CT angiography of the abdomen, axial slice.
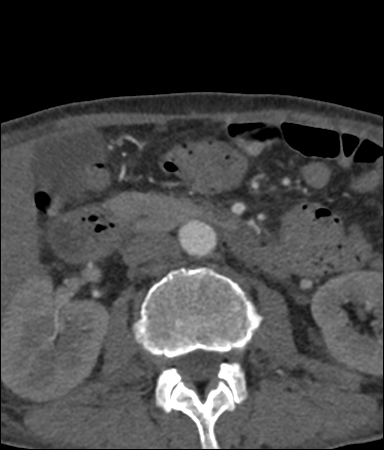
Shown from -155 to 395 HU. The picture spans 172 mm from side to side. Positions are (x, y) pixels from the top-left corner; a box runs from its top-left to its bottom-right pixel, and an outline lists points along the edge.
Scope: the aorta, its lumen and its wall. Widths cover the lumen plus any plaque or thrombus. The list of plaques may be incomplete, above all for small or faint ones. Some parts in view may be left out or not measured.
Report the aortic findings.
Abdominal aorta (180, 222)-(215, 254): single lumen, without aneurysm or stenosis, 16 x 14 mm.